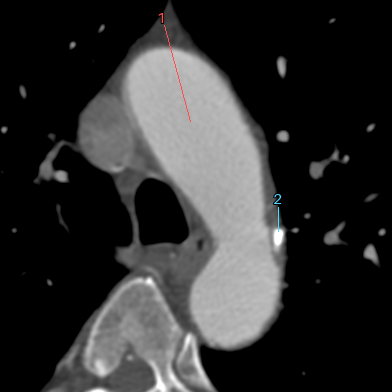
Axial CT angiogram image of the upper chest.
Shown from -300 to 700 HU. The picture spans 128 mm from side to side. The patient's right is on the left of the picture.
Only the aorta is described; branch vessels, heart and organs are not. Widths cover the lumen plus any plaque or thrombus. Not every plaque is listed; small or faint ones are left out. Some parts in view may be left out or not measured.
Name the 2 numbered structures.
1. Patent lumen of the aortic arch.
2. Wall calcification in the aortic arch.
No aneurysm, dissection or stenosis here. Atherosclerosis, with calcified plaque.